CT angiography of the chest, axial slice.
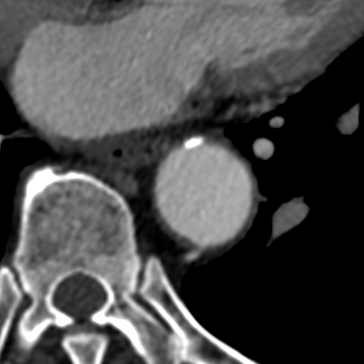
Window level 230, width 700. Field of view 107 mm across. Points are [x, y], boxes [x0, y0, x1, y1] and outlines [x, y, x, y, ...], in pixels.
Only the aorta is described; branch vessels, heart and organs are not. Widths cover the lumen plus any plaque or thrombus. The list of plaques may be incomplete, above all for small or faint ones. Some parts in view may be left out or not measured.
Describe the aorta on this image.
Descending thoracic aorta [156, 137, 253, 247]: no aneurysm, dissection or stenosis, about 30 mm across. Patent lumen: near 330 HU. Calcified plaque: [192, 143], along the anterior wall.